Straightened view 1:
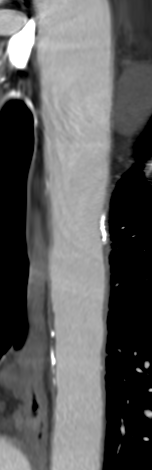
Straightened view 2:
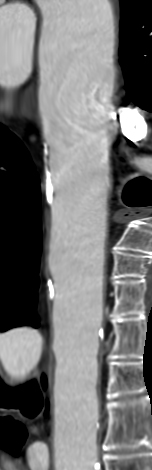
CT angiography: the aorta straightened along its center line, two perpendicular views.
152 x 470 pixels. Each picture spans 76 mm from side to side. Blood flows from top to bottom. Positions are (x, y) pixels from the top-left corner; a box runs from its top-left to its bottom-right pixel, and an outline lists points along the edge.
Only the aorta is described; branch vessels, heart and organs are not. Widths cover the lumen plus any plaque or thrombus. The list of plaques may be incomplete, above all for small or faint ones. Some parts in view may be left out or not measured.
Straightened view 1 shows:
Aorta from the ascending part to the descending thoracic part outline (31, 0) (107, 0) (115, 25) (99, 206) (106, 214) (100, 250) (108, 319) (102, 321) (105, 404) (96, 469) (52, 469) (57, 415) (50, 396) (45, 277) (51, 271) (55, 213) (42, 136) (43, 47) (31, 39) (39, 36): borderline calibre in the ascending part; not dissected or narrowed, greatest width here about 35 mm. Non-calcified plaque or thrombus: (50, 304); (54, 395); (102, 385). Calcified plaque: (52, 333); (53, 360); (104, 234).
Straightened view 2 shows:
Aorta from the ascending part to the descending thoracic part outline (33, 0) (113, 0) (118, 24) (109, 97) (114, 126) (106, 143) (111, 177) (103, 208) (107, 312) (101, 319) (103, 402) (96, 408) (94, 435) (99, 469) (56, 469) (44, 296) (53, 226) (45, 200) (50, 158) (40, 108) (38, 33) (44, 17): slightly wide in the ascending part (borderline), with no dissection or stenosis, greatest width here about 36 mm. Non-calcified plaque or thrombus: (49, 309); (99, 386). Calcified plaque: (49, 193); (51, 289); (101, 332).
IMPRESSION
Borderline calibre of the ascending aorta. Atherosclerosis, with calcified and non-calcified wall material.